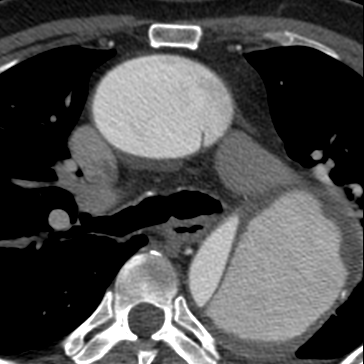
Axial CT angiography image of the chest.
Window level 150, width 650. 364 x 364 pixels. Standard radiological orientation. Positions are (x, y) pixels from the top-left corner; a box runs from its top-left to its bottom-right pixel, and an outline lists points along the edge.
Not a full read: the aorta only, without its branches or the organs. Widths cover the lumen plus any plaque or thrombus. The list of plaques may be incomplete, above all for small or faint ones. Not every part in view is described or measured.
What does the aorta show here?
Ascending aorta (92, 54)-(233, 159): dissection. False lumen: (222, 113), on the left side, near 250 HU.
Descending thoracic aorta (187, 190)-(356, 350): aneurysm with dissection. True lumen: (207, 269), on the right side, about 300 HU. False lumen: outline (293, 190) (302, 190) (312, 195) (320, 203) (322, 213) (337, 227) (340, 233) (338, 254) (345, 266) (345, 280) (328, 309) (299, 336) (284, 342) (246, 341) (217, 327) (206, 314) (206, 310) (229, 274) (232, 256) (240, 237) (247, 230) (248, 222) (283, 193), near 220 HU. Non-calcified plaque or thrombus: (257, 207), on the anterior side; (267, 346), on the posterior side; (347, 246), along the left wall.